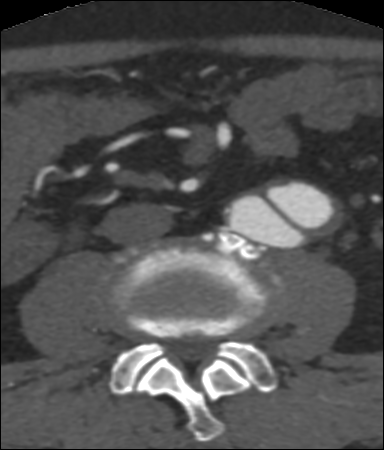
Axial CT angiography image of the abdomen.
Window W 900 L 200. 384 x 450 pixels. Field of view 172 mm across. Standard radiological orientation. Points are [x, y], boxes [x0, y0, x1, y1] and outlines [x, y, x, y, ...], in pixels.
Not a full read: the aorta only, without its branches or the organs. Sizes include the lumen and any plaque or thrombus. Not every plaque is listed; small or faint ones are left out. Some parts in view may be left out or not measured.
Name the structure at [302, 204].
False lumen of the abdominal aorta.
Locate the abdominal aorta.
Outline [285, 179, 314, 183, 335, 197, 339, 217, 329, 233, 319, 237, 307, 237, 295, 246, 274, 246, 246, 237, 230, 227, 228, 207, 232, 203, 244, 197, 253, 197, 267, 186].
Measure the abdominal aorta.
Cut lengthwise, about 28 mm wide.
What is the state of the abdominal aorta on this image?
Dissection, with two lumens.
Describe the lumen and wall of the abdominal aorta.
True lumen: outline [244, 197, 261, 198, 287, 224, 300, 232, 302, 240, 295, 246, 274, 246, 258, 242, 233, 230, 230, 227, 230, 216, 236, 210, 236, 201]. False lumen: [302, 204], near 430 HU. Non-calcified wall material: [263, 194]; [285, 182]; outline [320, 188, 326, 189, 335, 197, 339, 207, 338, 221, 329, 233, 319, 237, 306, 237, 294, 228, 293, 224, 303, 228, 317, 228, 333, 213, 330, 200].